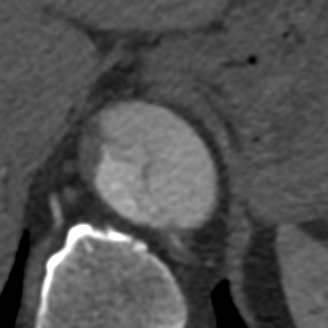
Axial CT angiography image of the chest.
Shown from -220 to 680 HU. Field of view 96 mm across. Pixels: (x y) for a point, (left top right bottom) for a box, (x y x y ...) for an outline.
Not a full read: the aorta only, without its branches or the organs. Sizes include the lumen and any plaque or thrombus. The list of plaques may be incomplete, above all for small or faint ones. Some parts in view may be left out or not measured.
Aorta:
Descending thoracic aorta (79 103 213 227): dissection, with two lumens, about 32 mm wide, cut at a slant. True lumen: outline (115 144 136 156 147 156 140 173 143 179 152 171 156 173 156 180 142 189 144 222 134 222 118 213 97 189 95 177 104 155 102 148), on the right posterior side, near 320 HU. False lumen: outline (137 103 167 110 202 141 213 170 213 199 211 210 197 224 181 227 173 218 156 227 143 215 143 189 157 180 152 157 136 155 113 136 112 130 104 130 97 123 102 110), along the left wall, near 260 HU. Non-calcified plaque or thrombus: (91 146), on the right side.
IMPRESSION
Dissection of the descending thoracic aorta.